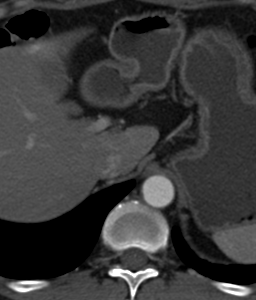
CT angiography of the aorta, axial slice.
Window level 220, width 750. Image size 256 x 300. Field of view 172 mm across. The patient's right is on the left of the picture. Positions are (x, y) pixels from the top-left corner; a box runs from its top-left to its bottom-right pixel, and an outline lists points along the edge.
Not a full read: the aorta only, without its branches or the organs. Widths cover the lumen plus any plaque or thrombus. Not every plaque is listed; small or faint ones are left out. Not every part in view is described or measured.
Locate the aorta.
Outline (152, 176) (163, 176) (171, 183) (173, 195) (170, 201) (163, 206) (153, 206) (144, 198) (143, 185).
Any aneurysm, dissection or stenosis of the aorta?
Single lumen, without aneurysm or stenosis.
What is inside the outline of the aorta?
Lumen: about 320 HU.
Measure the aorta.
About 21 mm across.